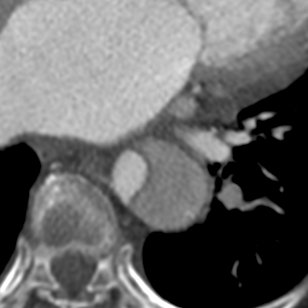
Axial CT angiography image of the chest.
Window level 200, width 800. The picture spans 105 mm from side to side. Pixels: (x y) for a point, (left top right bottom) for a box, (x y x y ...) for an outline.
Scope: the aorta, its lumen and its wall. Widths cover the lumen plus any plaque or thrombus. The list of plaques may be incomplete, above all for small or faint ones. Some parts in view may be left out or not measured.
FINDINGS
Descending aorta outline (145 139 175 145 207 177 207 199 185 226 157 228 145 222 108 185 108 174 118 157 125 149): dissection, with two lumens, 34 x 27 mm. True lumen: outline (125 149 143 155 148 165 140 189 126 203 110 186 114 163), along the right wall. False lumen: (176 192), on the left side, about 180 HU.
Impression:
Dissection of the descending aorta.